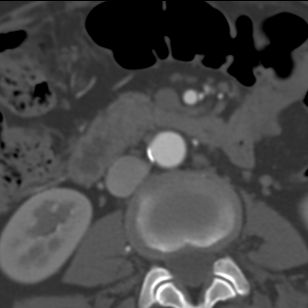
CT angiography of the abdomen, axial slice.
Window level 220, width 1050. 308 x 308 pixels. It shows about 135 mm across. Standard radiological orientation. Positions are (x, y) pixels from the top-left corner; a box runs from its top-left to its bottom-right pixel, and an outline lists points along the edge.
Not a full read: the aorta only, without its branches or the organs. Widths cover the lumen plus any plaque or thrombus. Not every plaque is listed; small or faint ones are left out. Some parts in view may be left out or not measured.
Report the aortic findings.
Abdominal aorta (148, 132)-(185, 167): not aneurysmal, dissected or narrowed, diameter about 16 mm. Wall calcification: (150, 155), along the right wall.